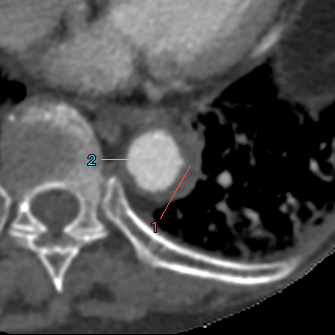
Transverse CT angiogram image through the chest.
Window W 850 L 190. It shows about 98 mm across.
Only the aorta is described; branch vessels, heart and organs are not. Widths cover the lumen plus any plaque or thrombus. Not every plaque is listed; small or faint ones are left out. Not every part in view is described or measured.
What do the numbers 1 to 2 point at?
1. Non-calcified plaque or thrombus in the descending thoracic aorta.
2. Lumen of the descending thoracic aorta.
No aneurysm, dissection or stenosis here. Atherosclerosis, with non-calcified plaque or thrombus.